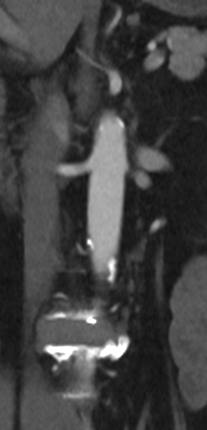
Coronal CT angiogram reformat of the abdominal aorta.
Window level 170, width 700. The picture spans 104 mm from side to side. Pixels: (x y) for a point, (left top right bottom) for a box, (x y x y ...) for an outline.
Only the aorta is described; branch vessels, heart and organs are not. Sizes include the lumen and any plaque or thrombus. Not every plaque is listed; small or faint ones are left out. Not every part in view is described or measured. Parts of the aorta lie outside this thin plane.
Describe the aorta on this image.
Aorta from the diaphragm to the abdominal part outline (105 119 120 119 126 161 121 183 116 248 112 254 116 261 113 278 107 278 107 271 97 270 93 252 89 250 87 244 91 236 89 233 90 181 92 178 90 163 98 141 98 123): single lumen, without aneurysm or stenosis, up to about 17 mm wide on this picture. Wall calcification: (89 242); (111 266); (121 124).